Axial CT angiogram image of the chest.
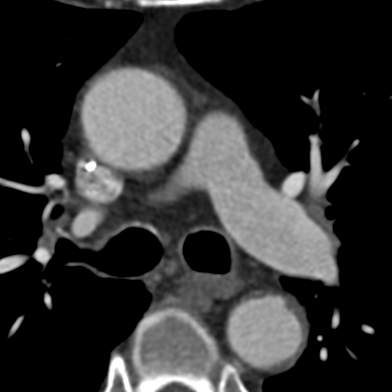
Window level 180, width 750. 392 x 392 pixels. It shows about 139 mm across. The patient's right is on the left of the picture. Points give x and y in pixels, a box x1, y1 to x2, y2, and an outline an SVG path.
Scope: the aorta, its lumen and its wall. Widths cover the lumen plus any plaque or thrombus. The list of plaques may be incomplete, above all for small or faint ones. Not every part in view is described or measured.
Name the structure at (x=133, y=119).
Contrast-filled lumen of the ascending aorta.
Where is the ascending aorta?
x1=83 y1=69 x2=184 y2=169.
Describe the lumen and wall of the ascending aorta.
Contrast-filled lumen: near 290 HU.
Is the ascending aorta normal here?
Borderline in width, below aneurysm size; no dissection or stenosis.
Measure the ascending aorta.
37 x 35 mm.
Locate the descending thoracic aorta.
x1=229 y1=293 x2=305 y2=369.
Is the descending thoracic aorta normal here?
Not aneurysmal, dissected or narrowed.
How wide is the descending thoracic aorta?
Measuring 28 by 27 mm.
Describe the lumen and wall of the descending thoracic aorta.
Contrast-filled lumen: near 270 HU. Non-calcified plaque or thrombus: (x=282, y=364), on the left posterior side; (x=298, y=312), on the left anterior side.